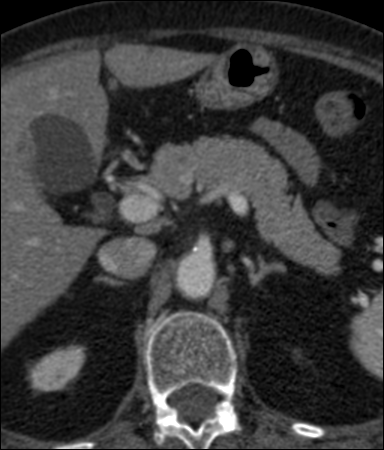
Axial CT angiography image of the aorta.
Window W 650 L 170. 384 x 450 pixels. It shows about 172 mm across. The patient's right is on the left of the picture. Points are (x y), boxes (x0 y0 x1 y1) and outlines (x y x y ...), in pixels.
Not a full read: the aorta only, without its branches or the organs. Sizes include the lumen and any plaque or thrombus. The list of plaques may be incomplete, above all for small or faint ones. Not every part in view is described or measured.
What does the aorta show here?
Aorta: (179 251 212 296)
- finding: single lumen, without aneurysm or stenosis
- size: short axis about 15 mm (oblique cut)
- lumen: near 250 HU